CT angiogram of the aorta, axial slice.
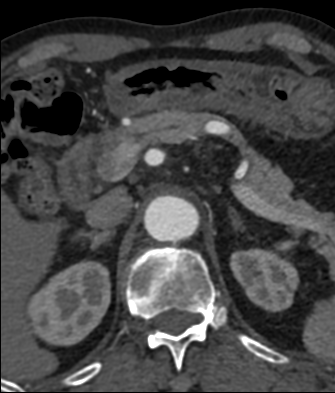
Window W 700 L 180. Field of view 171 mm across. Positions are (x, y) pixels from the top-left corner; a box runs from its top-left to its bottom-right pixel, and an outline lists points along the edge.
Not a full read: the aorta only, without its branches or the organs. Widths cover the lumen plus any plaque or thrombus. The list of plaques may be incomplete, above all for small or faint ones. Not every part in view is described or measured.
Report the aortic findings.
Aorta: (144, 197)-(198, 240)
- finding: single lumen, without aneurysm or stenosis
- size: short axis about 22 mm (oblique cut)